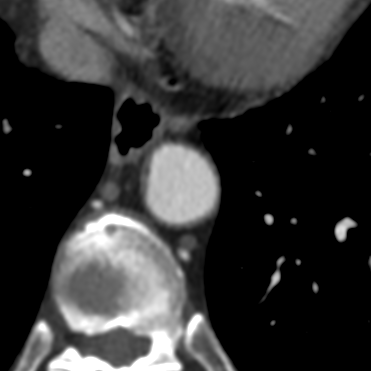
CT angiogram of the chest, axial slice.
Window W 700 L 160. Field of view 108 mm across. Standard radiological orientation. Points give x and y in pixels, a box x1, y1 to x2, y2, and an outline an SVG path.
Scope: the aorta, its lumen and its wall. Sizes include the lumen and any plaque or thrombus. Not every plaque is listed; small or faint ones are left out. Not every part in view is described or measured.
Aorta:
Descending aorta outline M163 146L191 150L208 164L215 178V199L205 214L171 223L149 206L151 160Z: not aneurysmal, dissected or narrowed, diameter about 22 mm.
Conclusion:
No aneurysm, dissection or stenosis here.